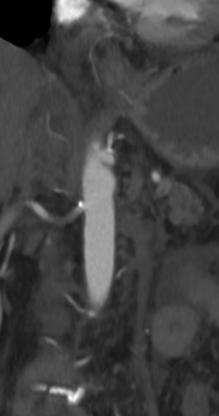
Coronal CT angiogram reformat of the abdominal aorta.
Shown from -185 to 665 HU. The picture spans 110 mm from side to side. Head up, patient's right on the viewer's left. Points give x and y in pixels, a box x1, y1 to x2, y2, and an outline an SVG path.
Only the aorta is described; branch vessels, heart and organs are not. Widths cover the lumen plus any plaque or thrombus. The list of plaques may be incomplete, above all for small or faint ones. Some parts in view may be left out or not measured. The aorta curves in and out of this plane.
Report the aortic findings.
Abdominal aorta: x1=78 y1=144 x2=113 y2=301
- finding: single lumen, without aneurysm or stenosis
- size: cut off-center by this plane